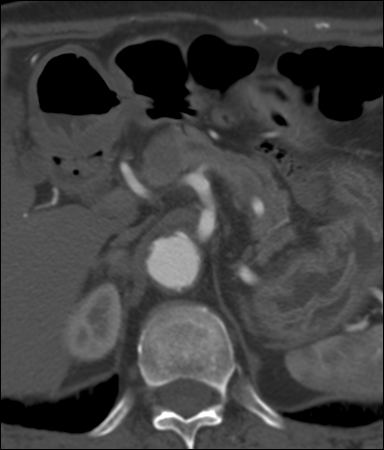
CT angiogram of the aorta, axial slice.
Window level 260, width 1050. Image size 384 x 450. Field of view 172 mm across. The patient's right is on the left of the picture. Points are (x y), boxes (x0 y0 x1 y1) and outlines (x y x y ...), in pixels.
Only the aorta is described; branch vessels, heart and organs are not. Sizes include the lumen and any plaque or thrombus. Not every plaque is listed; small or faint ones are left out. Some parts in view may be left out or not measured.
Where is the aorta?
Outline (176 231 185 233 194 243 198 253 197 275 192 283 182 290 165 287 147 272 147 257 152 243 161 237 171 236).
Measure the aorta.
About 24 mm across.
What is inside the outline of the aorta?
Lumen: near 420 HU.
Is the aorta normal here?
Not aneurysmal, dissected or narrowed.